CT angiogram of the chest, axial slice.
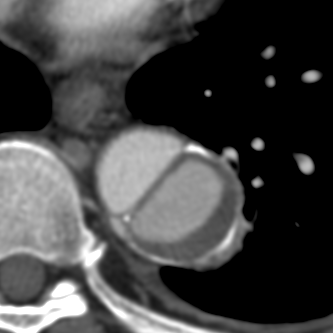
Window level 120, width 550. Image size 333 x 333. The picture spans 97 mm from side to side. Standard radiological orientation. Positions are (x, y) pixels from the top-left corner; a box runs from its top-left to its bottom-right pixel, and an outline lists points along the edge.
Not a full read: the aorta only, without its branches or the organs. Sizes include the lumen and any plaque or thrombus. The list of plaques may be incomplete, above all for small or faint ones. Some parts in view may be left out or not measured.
Findings:
Descending thoracic aorta (98, 130)-(237, 265): dissection, short axis about 35 mm (oblique cut). True lumen: (132, 164), along the right anterior wall. False lumen: (180, 204), about 170 HU. Non-calcified wall material: (207, 235), on the left posterior side. Calcified plaque: (192, 148), along the left anterior wall.
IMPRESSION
Dissection of the descending thoracic aorta. Calcified plaque.